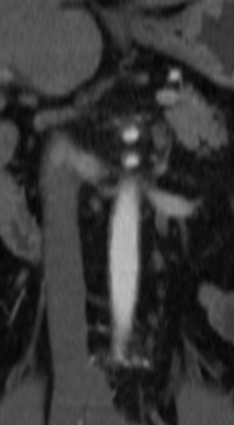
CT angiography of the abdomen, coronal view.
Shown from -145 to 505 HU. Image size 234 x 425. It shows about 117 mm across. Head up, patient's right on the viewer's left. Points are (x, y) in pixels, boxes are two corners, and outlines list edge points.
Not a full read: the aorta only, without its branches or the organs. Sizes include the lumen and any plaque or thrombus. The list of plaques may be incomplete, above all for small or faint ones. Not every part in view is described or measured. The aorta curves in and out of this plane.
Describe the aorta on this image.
[{"segment": "abdominal aorta", "location": "outline (126, 171) (133, 171) (133, 176) (137, 181) (132, 185) (140, 188) (141, 195) (139, 227) (142, 236) (138, 296) (135, 299) (127, 335) (113, 335) (113, 301) (108, 275) (108, 229) (115, 191) (123, 187) (118, 184) (122, 181) (120, 179) (126, 176)", "finding": "not aneurysmal, dissected or narrowed", "size": "greatest width here about 16 mm", "lumen": "(124, 254)", "non-calcified plaque or thrombus": "(129, 177); (138, 194)"}]